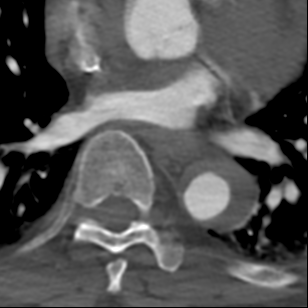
Transverse CT angiogram image through the chest.
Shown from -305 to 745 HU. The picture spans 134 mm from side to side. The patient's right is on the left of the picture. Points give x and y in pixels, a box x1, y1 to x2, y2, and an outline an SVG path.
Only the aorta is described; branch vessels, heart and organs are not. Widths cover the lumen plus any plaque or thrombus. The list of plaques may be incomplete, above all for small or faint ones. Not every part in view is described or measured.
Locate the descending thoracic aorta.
x1=183 y1=162 x2=250 y2=225.
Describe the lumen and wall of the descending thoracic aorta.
Contrast-filled lumen: outline M204 172H214L225 180L230 199L216 216L210 219H196L189 213L183 194L191 182Z, on the right side, taking 55% of the vessel's area. Wall thickening: outline M225 162H235L245 172L250 183V202L247 210L238 219L231 224L220 225L215 219L231 202L234 194L231 183L220 173V166Z, on the left side.
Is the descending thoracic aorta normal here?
Non-enhancing wall thickening beside the lumen.
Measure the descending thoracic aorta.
31 x 25 mm.